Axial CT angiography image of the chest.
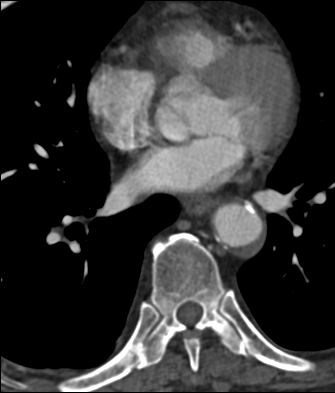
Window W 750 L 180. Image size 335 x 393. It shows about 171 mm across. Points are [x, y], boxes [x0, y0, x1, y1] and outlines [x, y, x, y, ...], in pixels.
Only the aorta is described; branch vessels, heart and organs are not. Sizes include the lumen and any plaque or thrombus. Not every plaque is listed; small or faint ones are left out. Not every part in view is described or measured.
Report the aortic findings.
Descending thoracic aorta [215, 202, 268, 256]: single lumen, without aneurysm or stenosis, measuring 29 by 26 mm. Lumen: [234, 226]. Non-calcified plaque or thrombus: outline [259, 213, 265, 218, 268, 225, 268, 237, 265, 244, 256, 253, 249, 256, 236, 256, 229, 253, 227, 250, 231, 246, 248, 244, 258, 236, 262, 228], on the left posterior side. Wall calcification: [250, 209], along the left anterior wall.